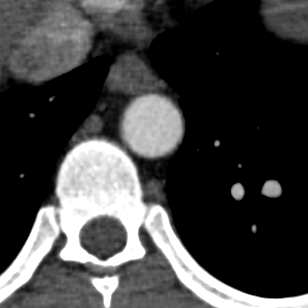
Transverse CT image through the chest.
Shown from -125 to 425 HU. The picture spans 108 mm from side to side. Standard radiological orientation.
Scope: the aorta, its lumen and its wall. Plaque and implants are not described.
In view: descending aorta.
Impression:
This is an arterial-phase CT angiogram. Attenuation in the aorta is near 290 HU. Normal aorta.